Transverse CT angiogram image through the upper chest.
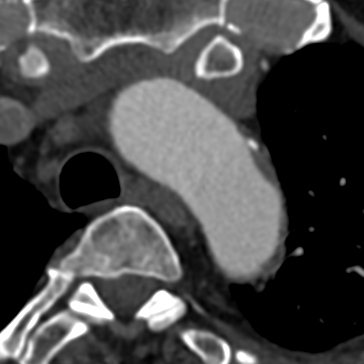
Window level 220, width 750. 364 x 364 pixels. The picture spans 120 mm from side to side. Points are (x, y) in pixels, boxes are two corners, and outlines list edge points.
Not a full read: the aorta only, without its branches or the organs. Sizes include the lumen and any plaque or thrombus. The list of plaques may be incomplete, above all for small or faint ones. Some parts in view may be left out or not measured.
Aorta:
Aortic arch outline (158, 77) (173, 79) (193, 89) (236, 126) (252, 132) (265, 147) (277, 183) (281, 238) (279, 261) (265, 275) (231, 275) (215, 259) (199, 218) (182, 197) (128, 161) (115, 144) (111, 132) (115, 100) (130, 85): single lumen, without aneurysm or stenosis, seen along its length, about 31 mm in width. Non-calcified plaque or thrombus: (263, 162); (269, 264).
Conclusion:
No aneurysm, dissection or stenosis here. Atherosclerosis, with non-calcified plaque or thrombus.